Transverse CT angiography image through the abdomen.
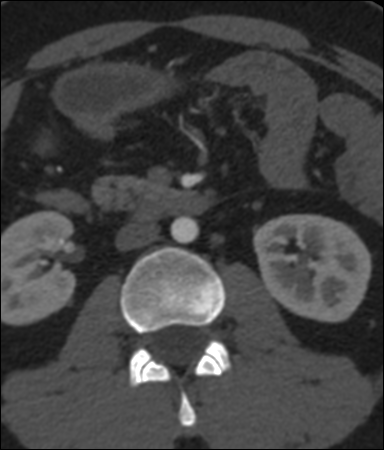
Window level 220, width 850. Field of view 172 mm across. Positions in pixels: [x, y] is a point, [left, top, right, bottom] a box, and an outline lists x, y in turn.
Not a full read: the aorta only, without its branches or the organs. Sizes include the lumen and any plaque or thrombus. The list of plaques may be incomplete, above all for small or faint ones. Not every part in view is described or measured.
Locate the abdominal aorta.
[173, 218, 195, 240].
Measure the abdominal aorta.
Diameter about 11 mm.
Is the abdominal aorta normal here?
Normal.
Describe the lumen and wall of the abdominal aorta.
Contrast-filled lumen: about 320 HU.